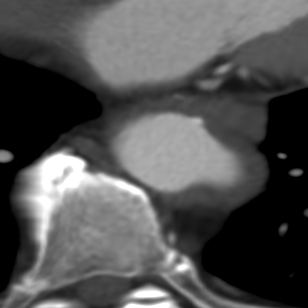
Transverse CT angiography image through the chest.
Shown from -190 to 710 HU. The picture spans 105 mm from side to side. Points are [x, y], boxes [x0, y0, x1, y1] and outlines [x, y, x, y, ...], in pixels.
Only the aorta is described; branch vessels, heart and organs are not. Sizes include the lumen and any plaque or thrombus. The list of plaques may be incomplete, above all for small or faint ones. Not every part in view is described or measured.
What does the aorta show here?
Descending aorta: [106, 102, 256, 207]
- finding: wider than usual
- size: short axis about 32 mm (oblique cut)
- lumen: [167, 151], near 400 HU
- non-calcified wall material: outline [149, 102, 170, 102, 180, 106, 181, 111, 148, 114, 130, 122, 113, 145, 121, 164, 121, 169, 116, 170, 106, 154, 108, 127, 123, 110], on the right anterior side; outline [215, 121, 234, 129, 253, 148, 256, 157, 253, 188, 229, 207, 199, 207, 171, 199, 169, 192, 178, 192, 197, 182, 231, 184, 236, 179, 236, 157, 209, 132], along the left posterior wall